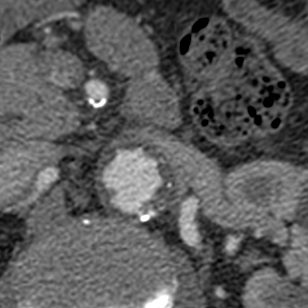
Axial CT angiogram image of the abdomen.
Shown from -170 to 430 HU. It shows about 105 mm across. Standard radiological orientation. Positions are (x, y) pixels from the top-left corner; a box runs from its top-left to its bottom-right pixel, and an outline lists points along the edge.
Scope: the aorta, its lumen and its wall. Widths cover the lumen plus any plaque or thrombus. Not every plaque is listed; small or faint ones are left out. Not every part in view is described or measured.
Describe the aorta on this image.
Abdominal aorta (102, 146)-(168, 217): thickened wall, lumen only mildly narrowed, diameter about 23 mm. Lumen: outline (138, 149) (142, 154) (133, 155) (132, 160) (140, 159) (146, 165) (146, 160) (152, 159) (160, 183) (150, 187) (152, 193) (144, 195) (146, 200) (136, 203) (137, 212) (124, 212) (113, 202) (117, 191) (106, 185) (104, 171) (111, 168) (112, 161) (120, 157) (122, 151), taking 65% of the vessel's area, about 240 HU. Non-calcified plaque or thrombus: (148, 154), on the left anterior side; (157, 193), on the left posterior side; (161, 169), on the left side. Calcified plaque: (145, 217), along the posterior wall.